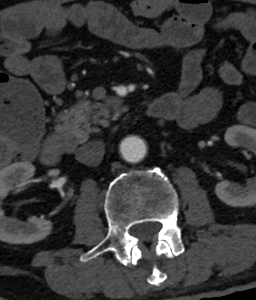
Axial CT angiogram image of the abdomen.
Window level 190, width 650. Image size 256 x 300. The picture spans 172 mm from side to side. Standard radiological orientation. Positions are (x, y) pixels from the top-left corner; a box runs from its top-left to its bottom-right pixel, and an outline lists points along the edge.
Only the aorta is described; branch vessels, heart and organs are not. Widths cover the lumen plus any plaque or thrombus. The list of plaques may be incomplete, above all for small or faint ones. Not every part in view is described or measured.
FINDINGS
Abdominal aorta (119, 135)-(147, 163): single lumen, without aneurysm or stenosis, 20 x 19 mm. Lumen: (133, 149).
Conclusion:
No aneurysm, dissection or stenosis here.